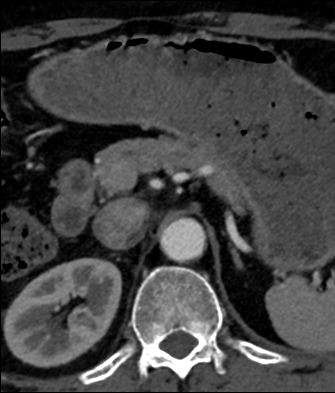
CT angiography of the aorta, axial slice.
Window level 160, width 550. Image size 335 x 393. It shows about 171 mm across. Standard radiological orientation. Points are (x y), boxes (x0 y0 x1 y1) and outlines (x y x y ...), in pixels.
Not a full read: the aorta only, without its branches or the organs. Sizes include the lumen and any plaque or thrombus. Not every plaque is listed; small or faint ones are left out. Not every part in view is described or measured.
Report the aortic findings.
Aorta (161 219 205 264): single lumen, without aneurysm or stenosis, diameter about 23 mm. Contrast-filled lumen: near 260 HU. Non-calcified plaque or thrombus: (187 261), on the left posterior side, about 60 HU.